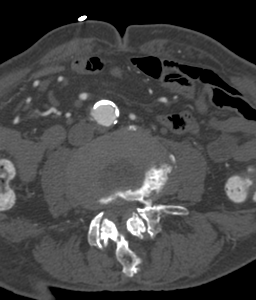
Axial CT angiography image of the abdomen.
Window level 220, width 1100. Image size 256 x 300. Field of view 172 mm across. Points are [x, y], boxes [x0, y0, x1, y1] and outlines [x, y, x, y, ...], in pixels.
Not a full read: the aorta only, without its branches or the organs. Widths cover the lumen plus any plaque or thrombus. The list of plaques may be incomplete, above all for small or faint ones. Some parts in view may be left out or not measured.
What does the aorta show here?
Abdominal aorta: outline [101, 100, 111, 102, 118, 110, 118, 117, 113, 125, 103, 125, 91, 117, 92, 106]
- finding: not aneurysmal, dissected or narrowed
- size: 20 x 17 mm
- contrast-filled lumen: outline [100, 106, 109, 106, 113, 109, 113, 120, 109, 125, 99, 123, 91, 114, 92, 111]
- wall calcification: [105, 102], on the anterior side; [115, 122], along the left posterior wall